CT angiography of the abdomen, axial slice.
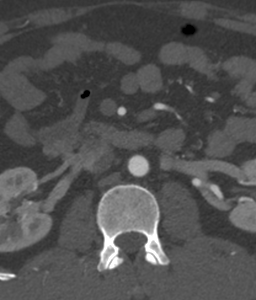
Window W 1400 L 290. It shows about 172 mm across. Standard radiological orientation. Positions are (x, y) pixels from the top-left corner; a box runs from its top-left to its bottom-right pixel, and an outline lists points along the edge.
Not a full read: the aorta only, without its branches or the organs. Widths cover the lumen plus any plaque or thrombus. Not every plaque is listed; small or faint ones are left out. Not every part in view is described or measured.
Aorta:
Abdominal aorta outline (135, 155) (142, 156) (148, 163) (148, 170) (141, 176) (134, 175) (128, 168) (129, 160): unremarkable, measuring 15 by 14 mm. Patent lumen: near 570 HU.
Impression:
Normal aorta here.